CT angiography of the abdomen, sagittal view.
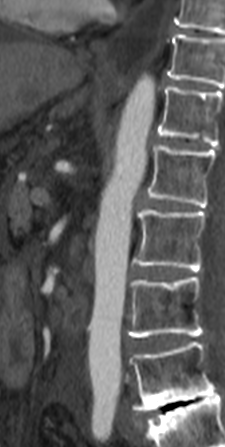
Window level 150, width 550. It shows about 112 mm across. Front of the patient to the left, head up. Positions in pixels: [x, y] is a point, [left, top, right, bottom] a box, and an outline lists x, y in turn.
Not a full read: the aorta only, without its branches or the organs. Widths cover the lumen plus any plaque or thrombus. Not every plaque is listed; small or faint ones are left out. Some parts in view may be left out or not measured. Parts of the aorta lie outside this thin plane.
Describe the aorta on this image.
Aorta from the diaphragm to the abdominal part outline [141, 80, 150, 80, 152, 84, 153, 106, 143, 148, 145, 164, 130, 200, 125, 283, 118, 330, 118, 391, 113, 412, 94, 412, 89, 360, 91, 330, 88, 328, 96, 304, 96, 235, 104, 193, 116, 166, 123, 115]: no aneurysm, dissection or stenosis, cut off-center by this plane.